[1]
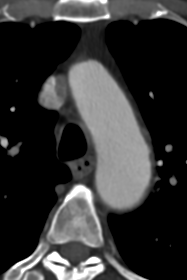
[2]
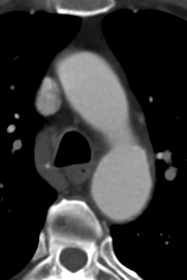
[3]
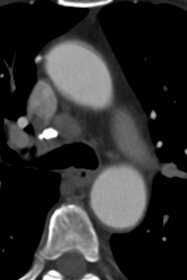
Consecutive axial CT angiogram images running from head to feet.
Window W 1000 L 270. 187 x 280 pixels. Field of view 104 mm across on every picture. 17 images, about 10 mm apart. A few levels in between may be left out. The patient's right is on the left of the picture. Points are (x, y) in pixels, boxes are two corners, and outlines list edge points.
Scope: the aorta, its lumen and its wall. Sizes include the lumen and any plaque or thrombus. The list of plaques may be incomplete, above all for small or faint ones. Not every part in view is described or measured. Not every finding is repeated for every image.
Image 1. Aortic arch outline (89, 60) (99, 63) (125, 96) (137, 122) (139, 132) (147, 146) (147, 155) (150, 162) (149, 182) (141, 197) (133, 205) (125, 208) (114, 208) (107, 204) (98, 192) (95, 183) (98, 153) (92, 134) (79, 112) (69, 84) (70, 69) (77, 63): not aneurysmal, dissected or narrowed, seen along its length, about 30 mm in width.
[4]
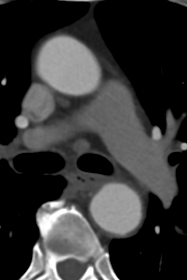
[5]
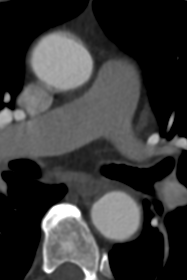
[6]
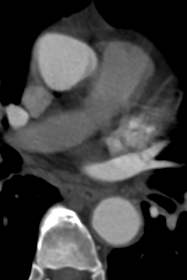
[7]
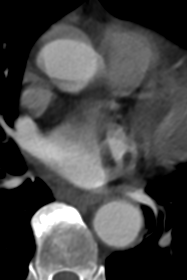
Image 6. Ascending aorta (35, 34)-(96, 90): single lumen, without aneurysm or stenosis, diameter about 32 mm. Descending thoracic aorta (92, 197)-(139, 244): not aneurysmal, dissected or narrowed, 27 x 25 mm.
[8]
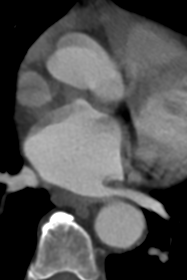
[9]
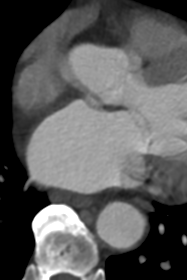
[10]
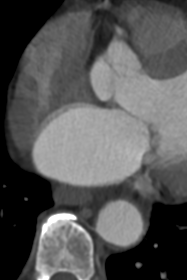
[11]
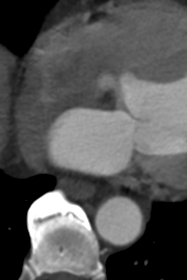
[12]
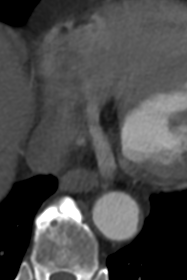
Image 11. Descending thoracic aorta (95, 197)-(141, 244): single lumen, without aneurysm or stenosis, measuring 26 by 26 mm.
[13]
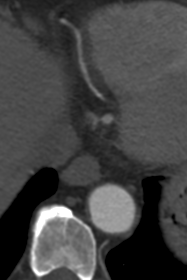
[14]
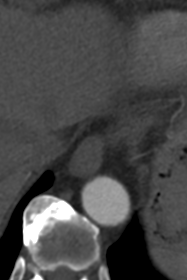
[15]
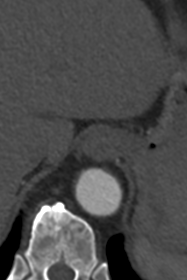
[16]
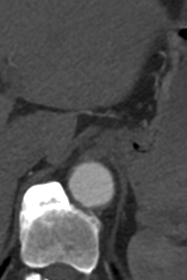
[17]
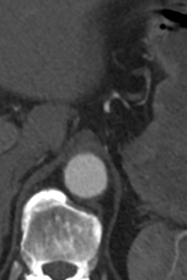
Image 17. Aorta (65, 153)-(105, 197): single lumen, without aneurysm or stenosis, measuring 25 by 23 mm.
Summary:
Mild dilatation of the descending thoracic aorta, seen on image 3. No dissection or stenosis on these images.